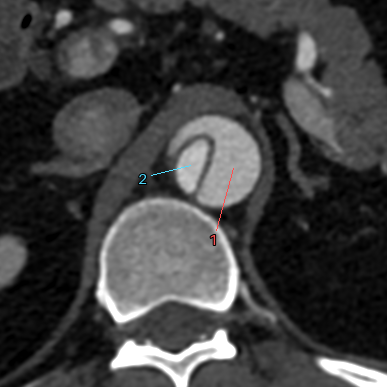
Transverse CT angiogram image through the aorta.
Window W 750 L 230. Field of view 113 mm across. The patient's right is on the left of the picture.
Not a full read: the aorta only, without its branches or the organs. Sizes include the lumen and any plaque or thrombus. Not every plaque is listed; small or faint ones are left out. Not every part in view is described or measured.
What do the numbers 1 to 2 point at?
1. False lumen of the aorta.
2. True lumen of the aorta.
Dissection of the aorta.